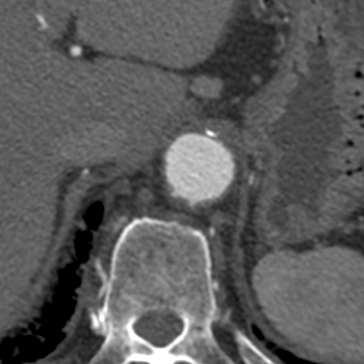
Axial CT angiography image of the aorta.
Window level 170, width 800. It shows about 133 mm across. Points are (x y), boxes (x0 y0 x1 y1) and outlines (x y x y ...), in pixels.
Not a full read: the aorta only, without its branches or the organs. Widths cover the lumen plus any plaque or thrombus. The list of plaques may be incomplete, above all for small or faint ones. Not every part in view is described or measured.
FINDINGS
Aorta (167 133 232 198): no aneurysm, dissection or stenosis, about 24 mm across. Contrast-filled lumen: about 350 HU. Wall calcification: (210 133), along the anterior wall.
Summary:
No aneurysm, dissection or stenosis here. Aortic wall calcification.